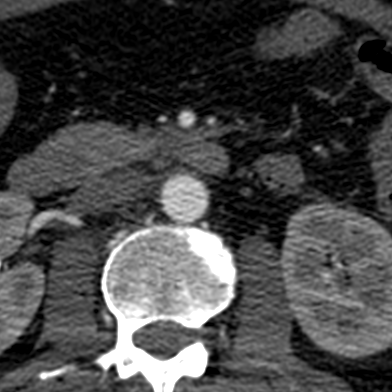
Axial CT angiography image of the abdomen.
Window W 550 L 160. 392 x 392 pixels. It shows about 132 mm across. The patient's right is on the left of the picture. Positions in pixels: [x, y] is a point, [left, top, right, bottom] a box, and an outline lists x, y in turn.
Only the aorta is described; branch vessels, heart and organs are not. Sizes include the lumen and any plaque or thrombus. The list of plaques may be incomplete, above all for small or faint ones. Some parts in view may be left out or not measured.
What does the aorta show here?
Abdominal aorta: outline [175, 176, 197, 180, 208, 193, 204, 212, 187, 227, 177, 227, 163, 209, 163, 188]
- finding: single lumen, without aneurysm or stenosis
- size: about 16 mm across